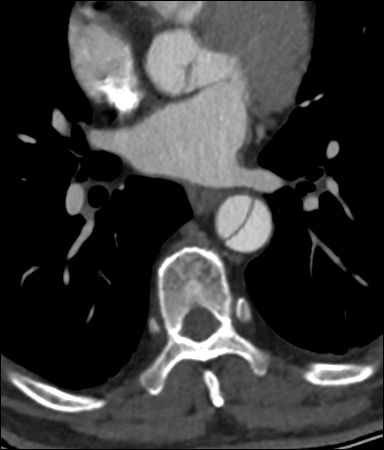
Transverse CT angiography image through the chest.
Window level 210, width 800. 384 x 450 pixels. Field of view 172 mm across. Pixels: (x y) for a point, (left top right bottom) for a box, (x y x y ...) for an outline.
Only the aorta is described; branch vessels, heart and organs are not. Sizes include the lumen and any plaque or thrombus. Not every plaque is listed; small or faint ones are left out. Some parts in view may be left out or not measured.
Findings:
Descending thoracic aorta (216 195 270 251): dissection, with two lumens, measuring 26 by 25 mm. True lumen: outline (234 195 251 197 251 209 246 221 236 231 220 237 216 230 216 213 221 204), along the right anterior wall. False lumen: outline (255 198 260 200 269 212 269 236 264 244 254 251 236 251 225 243 225 237 235 233 248 220 252 200), on the left posterior side, near 420 HU.
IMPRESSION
Dissection of the descending thoracic aorta.